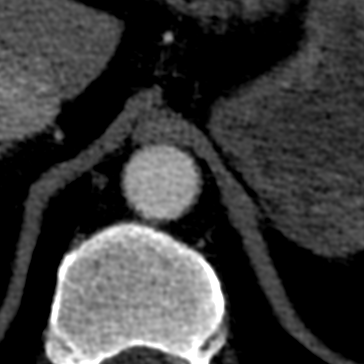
CT of the aorta, axial slice.
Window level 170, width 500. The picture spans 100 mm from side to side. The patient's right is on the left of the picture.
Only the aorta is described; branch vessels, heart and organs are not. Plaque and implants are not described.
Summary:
Arterial phase. Attenuation in the aorta is near 230 HU. Normal aorta.